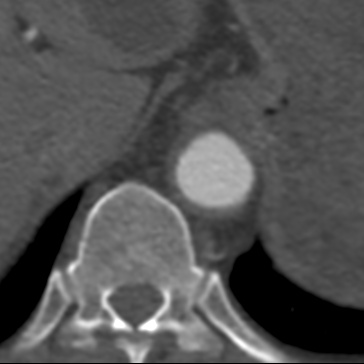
CT angiogram of the aorta, axial slice.
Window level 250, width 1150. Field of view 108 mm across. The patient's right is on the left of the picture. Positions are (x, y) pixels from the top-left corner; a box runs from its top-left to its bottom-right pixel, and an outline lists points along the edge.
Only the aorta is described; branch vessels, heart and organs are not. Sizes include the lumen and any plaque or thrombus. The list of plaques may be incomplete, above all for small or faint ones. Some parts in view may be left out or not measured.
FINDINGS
Aorta (170, 129)-(257, 216): no aneurysm, dissection or stenosis, about 26 mm across. Lumen: outline (207, 133) (227, 136) (252, 168) (250, 188) (233, 205) (200, 205) (186, 196) (176, 181) (179, 157) (193, 140). Non-calcified plaque or thrombus: (206, 212), along the posterior wall; (246, 150), on the left anterior side.
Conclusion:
No aneurysm, dissection or stenosis here. Non-calcified plaque or thrombus.